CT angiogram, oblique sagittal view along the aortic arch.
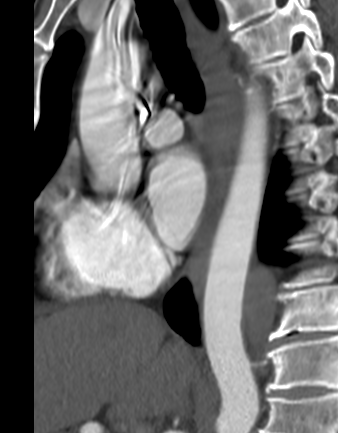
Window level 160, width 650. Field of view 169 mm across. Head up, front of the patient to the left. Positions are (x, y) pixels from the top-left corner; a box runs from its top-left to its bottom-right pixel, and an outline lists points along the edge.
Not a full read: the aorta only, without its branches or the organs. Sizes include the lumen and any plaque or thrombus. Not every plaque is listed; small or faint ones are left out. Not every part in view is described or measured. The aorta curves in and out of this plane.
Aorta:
Ascending aorta outline (118, 21) (125, 22) (122, 35) (138, 44) (142, 53) (139, 88) (135, 92) (137, 103) (133, 111) (141, 169) (137, 181) (128, 190) (111, 187) (98, 190) (82, 144) (78, 111) (89, 61) (97, 55): not aneurysmal, dissected or narrowed, up to about 28 mm wide on this picture.
Aorta from the descending thoracic part to the diaphragm outline (254, 87) (265, 117) (265, 154) (260, 209) (242, 299) (241, 335) (257, 388) (258, 413) (249, 432) (217, 432) (215, 419) (220, 412) (222, 397) (205, 345) (205, 274) (242, 149) (240, 142) (247, 113) (245, 92): no aneurysm, dissection or stenosis, up to about 20 mm wide on this picture.
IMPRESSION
No aneurysm, dissection or stenosis here.